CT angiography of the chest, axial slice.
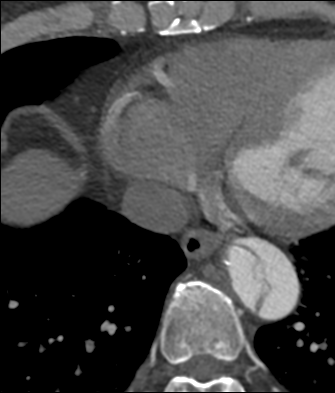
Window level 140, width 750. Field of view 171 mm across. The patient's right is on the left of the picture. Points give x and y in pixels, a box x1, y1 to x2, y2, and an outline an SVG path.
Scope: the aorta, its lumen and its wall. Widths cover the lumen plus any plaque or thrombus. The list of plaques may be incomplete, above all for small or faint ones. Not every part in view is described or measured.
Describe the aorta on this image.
Descending thoracic aorta: x1=224 y1=238 x2=298 y2=317
- finding: dissected, with a true and a false lumen
- size: about 31 mm wide, cut at a slant
- true lumen: outline M232 246L251 253L256 258V264L261 262L265 271L262 280L266 284V290L258 294L252 308L244 303L233 287V279L229 271L231 263L229 249Z, on the right side
- false lumen: outline M244 238H257L276 248L287 259L294 271L298 292L294 304L282 316L263 317L259 313L265 297L271 289V284L266 278V271L259 255L241 242Z, on the left side, near 310 HU
- wall calcification: (x=228, y=263), on the right side